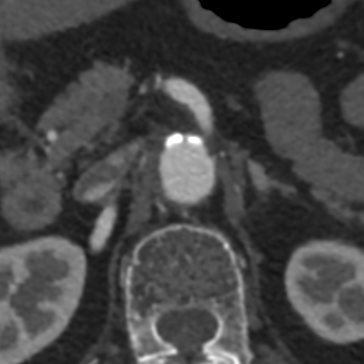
Transverse CT angiography image through the abdomen.
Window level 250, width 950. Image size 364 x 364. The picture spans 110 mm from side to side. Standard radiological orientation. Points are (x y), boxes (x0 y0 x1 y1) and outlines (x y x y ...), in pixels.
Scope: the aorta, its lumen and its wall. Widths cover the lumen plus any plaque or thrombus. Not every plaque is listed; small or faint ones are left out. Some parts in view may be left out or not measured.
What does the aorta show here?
Abdominal aorta: (148 135 218 203)
- finding: single lumen, without aneurysm or stenosis
- size: 21 x 21 mm
- lumen: outline (184 146 190 150 204 146 208 158 204 162 198 160 198 171 213 169 211 189 195 203 180 203 171 198 161 182 161 154 177 153)
- non-calcified wall material: outline (156 150 160 152 158 171 165 191 163 197 148 182 148 160), on the right side
- calcified plaque: (177 138), along the anterior wall